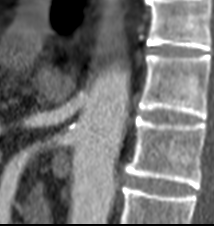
CT angiogram of the abdomen, sagittal view.
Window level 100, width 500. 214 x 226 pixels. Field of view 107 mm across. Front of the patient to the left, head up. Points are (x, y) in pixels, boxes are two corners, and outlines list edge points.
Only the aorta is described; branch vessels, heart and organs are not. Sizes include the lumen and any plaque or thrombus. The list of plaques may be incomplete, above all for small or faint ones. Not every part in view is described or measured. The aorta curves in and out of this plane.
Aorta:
Aorta from the descending thoracic part to the abdominal part outline (94, 8) (131, 8) (126, 18) (126, 47) (134, 89) (127, 93) (127, 117) (114, 158) (115, 189) (106, 223) (69, 223) (75, 181) (73, 144) (83, 114) (81, 91) (89, 80) (89, 49) (96, 47): single lumen, without dissection or stenosis; this cut does not show the true width, only partly in this plane. Lumen: outline (111, 66) (128, 74) (127, 117) (120, 134) (122, 137) (118, 151) (113, 158) (114, 194) (105, 223) (73, 223) (72, 186) (75, 181) (73, 174) (75, 147) (73, 144) (77, 140) (80, 116) (83, 114) (81, 97) (83, 93) (91, 89) (99, 74) (108, 71). Non-calcified plaque or thrombus: outline (97, 8) (128, 9) (126, 47) (130, 49) (130, 71) (124, 72) (114, 64) (111, 65) (108, 70) (98, 73) (90, 89) (85, 92) (83, 83) (89, 80) (89, 49) (96, 47) (96, 18) (93, 14) (97, 12); (131, 86).
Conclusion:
No dissection or stenosis here. Atherosclerosis, with non-calcified plaque or thrombus.